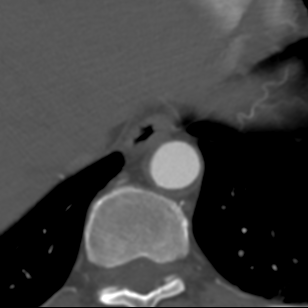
CT angiography of the aorta, axial slice.
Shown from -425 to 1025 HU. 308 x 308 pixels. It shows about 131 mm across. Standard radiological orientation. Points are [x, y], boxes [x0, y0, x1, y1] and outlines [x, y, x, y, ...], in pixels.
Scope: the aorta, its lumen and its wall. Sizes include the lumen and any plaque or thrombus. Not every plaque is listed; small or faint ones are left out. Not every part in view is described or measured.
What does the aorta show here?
[{"segment": "aorta", "location": "outline [168, 138, 180, 138, 189, 142, 200, 153, 203, 161, 200, 181, 189, 192, 180, 196, 163, 194, 149, 181, 146, 174, 147, 156, 160, 142]", "finding": "single lumen, without aneurysm or stenosis", "size": "about 25 mm across", "contrast-filled lumen": "[175, 165], about 590 HU", "non-calcified wall material": "[176, 192], on the posterior side"}]